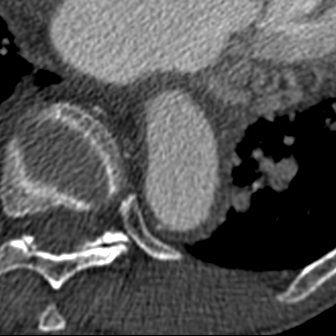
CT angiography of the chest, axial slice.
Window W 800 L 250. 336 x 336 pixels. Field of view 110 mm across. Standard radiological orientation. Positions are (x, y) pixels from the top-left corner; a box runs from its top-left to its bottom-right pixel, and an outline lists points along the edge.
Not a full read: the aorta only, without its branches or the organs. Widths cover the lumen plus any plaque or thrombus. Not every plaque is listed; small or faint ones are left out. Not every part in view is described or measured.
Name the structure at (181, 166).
Lumen of the descending aorta.
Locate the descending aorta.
(146, 89)-(217, 229).
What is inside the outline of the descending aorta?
Lumen: about 300 HU.
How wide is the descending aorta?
Cut lengthwise, about 23 mm wide.
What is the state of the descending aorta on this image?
Not aneurysmal, dissected or narrowed.